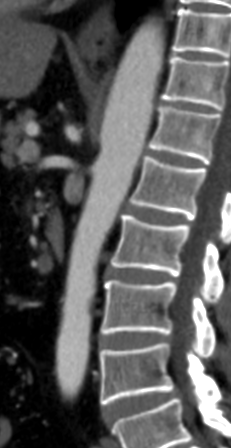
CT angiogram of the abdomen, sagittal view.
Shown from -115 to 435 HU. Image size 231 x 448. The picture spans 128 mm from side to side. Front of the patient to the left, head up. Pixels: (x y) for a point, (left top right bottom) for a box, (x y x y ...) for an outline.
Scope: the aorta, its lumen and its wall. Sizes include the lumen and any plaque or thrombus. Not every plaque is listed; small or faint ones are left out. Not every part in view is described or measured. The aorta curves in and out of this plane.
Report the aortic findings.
Aorta from the diaphragm to the abdominal part outline (141 30 154 30 159 44 151 109 129 183 103 233 92 266 81 379 73 390 66 390 59 377 58 346 74 243 94 183 93 167 102 153 101 134 114 84): no aneurysm, dissection or stenosis, greatest width here about 23 mm.